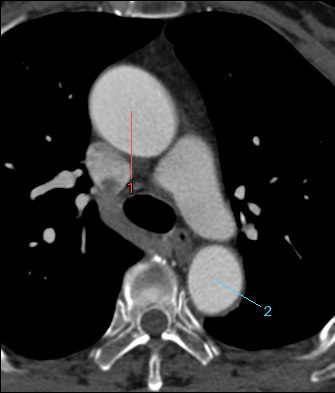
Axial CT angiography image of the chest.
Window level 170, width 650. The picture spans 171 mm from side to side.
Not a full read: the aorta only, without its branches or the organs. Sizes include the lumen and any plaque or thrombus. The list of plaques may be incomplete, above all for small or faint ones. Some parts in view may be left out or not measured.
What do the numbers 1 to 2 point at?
1. Patent lumen of the ascending aorta.
2. Patent lumen of the descending thoracic aorta.
Borderline calibre of the ascending aorta.